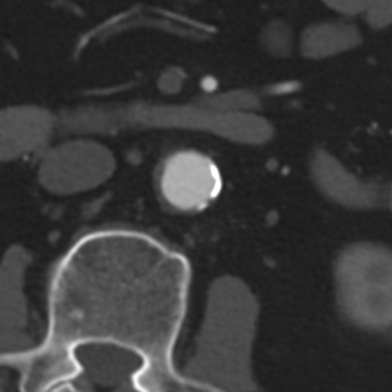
CT angiogram of the abdomen, axial slice.
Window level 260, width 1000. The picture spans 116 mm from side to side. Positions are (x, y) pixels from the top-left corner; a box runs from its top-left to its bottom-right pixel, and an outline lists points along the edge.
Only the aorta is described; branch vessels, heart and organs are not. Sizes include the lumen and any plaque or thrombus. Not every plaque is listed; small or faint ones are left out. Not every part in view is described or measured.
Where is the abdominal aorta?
Outline (179, 152) (211, 158) (219, 168) (221, 189) (202, 210) (176, 210) (157, 191) (159, 168).
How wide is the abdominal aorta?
Measuring 20 by 17 mm.
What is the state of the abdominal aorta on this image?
No aneurysm, dissection or stenosis.
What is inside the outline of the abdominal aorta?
Contrast-filled lumen: outline (180, 152) (198, 154) (208, 162) (212, 186) (194, 207) (171, 203) (161, 186) (166, 161). Calcified plaque: (217, 187), on the left side.